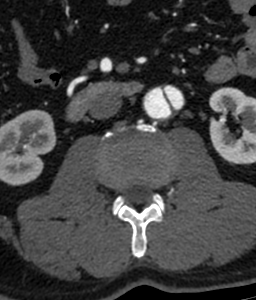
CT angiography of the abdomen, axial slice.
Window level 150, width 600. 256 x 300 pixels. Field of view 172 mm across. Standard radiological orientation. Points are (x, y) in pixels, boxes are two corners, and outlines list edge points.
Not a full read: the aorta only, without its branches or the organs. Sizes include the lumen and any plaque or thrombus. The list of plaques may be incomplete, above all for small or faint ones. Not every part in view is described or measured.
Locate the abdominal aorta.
(144, 85)-(183, 119).
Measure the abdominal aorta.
Measuring 28 by 22 mm.
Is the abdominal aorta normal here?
Dissected, with a true and a false lumen.
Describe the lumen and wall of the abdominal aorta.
True lumen: outline (166, 85) (171, 85) (181, 92) (183, 104) (179, 109) (175, 109) (163, 89), on the left anterior side, near 380 HU. False lumen: outline (156, 87) (160, 87) (164, 91) (163, 95) (171, 110) (171, 114) (163, 119) (151, 117) (144, 109) (145, 95), on the right posterior side, near 380 HU.